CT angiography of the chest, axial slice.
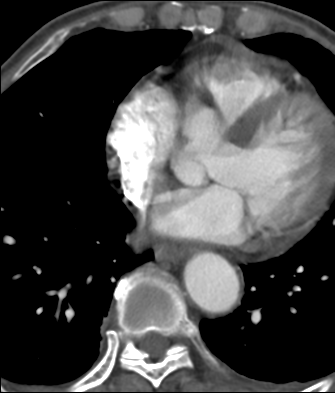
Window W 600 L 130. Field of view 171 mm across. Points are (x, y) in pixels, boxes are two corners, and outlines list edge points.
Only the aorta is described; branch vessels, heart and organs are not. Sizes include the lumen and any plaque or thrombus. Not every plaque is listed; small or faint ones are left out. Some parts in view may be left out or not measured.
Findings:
Descending thoracic aorta (185, 253)-(244, 315): not aneurysmal, dissected or narrowed, short axis about 29 mm (oblique cut). Contrast-filled lumen: near 300 HU. Non-calcified wall material: outline (231, 263) (243, 275) (244, 295) (232, 311) (219, 315) (218, 312) (227, 309) (237, 298) (238, 280), on the left side.
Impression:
No aneurysm, dissection or stenosis here. Atherosclerosis, with non-calcified plaque or thrombus.